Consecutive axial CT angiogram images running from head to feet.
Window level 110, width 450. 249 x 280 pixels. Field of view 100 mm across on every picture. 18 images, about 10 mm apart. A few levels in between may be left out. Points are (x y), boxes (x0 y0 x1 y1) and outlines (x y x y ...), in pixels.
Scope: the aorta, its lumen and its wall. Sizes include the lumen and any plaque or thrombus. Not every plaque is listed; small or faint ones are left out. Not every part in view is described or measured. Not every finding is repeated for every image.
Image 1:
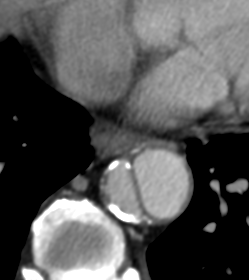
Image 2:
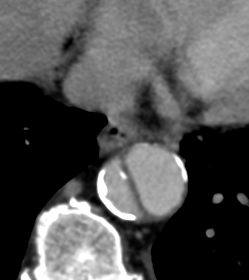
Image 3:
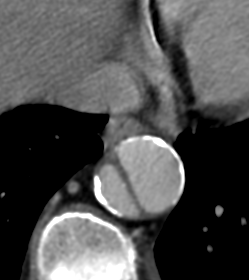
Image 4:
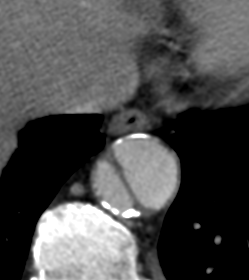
Image 2. Descending thoracic aorta outline (137 141 148 141 156 148 176 154 186 169 186 181 179 202 166 213 156 215 145 212 136 220 129 220 116 217 100 199 97 174 114 159 126 156): dissected, with a true and a false lumen, measuring 37 by 29 mm. True lumen: (120 194), on the right side. False lumen: (158 179), along the left wall, near 170 HU. Wall calcification: (102 190), along the right posterior wall; (123 175), along the right wall; (179 162), along the left anterior wall.
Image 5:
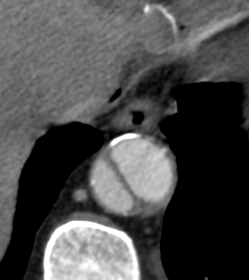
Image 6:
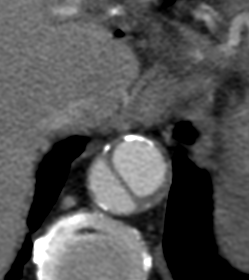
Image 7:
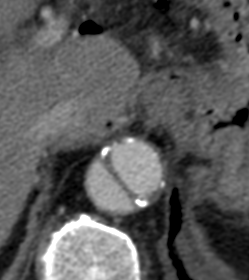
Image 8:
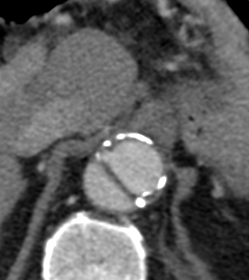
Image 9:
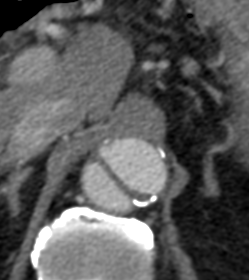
Image 6. Aorta outline (122 136 149 139 161 154 168 170 168 183 161 198 139 212 102 210 95 204 95 194 90 188 92 168 102 148): dissection, with two lumens, 33 x 30 mm. True lumen: (108 189), along the right posterior wall. False lumen: (142 169), on the left anterior side, about 190 HU. Non-calcified plaque or thrombus: (108 156), on the right anterior side; (143 203), along the left posterior wall. Wall calcification: (107 147), on the right anterior side; (130 137), along the anterior wall.
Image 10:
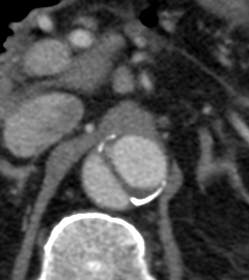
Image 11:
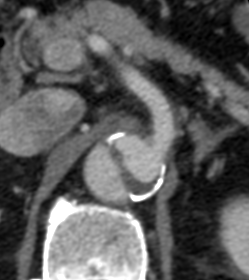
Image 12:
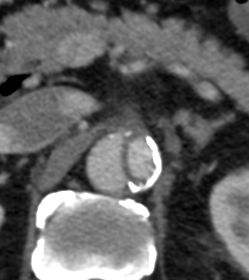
Image 10. Aorta outline (107 134 134 134 158 145 166 163 166 183 151 200 114 208 101 205 87 191 84 185 85 161): dissection, with two lumens, diameter about 32 mm. True lumen: (102 185), on the right posterior side. False lumen: (138 159), on the left anterior side, about 190 HU. Wall calcification: (135 201), along the left posterior wall.
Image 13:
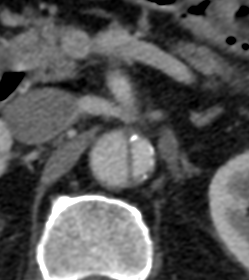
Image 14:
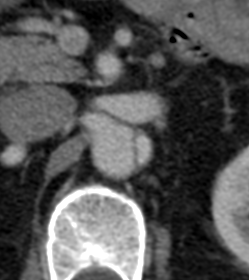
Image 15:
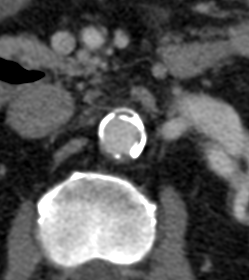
Image 13. Abdominal aorta outline (113 132 137 134 153 148 153 163 142 177 132 177 125 182 109 185 94 172 92 151 104 136): dissection, with two lumens, measuring 26 by 21 mm. True lumen: (109 159), on the right side. False lumen: (138 155), on the left side, near 190 HU. Wall calcification: (134 137), along the left anterior wall.
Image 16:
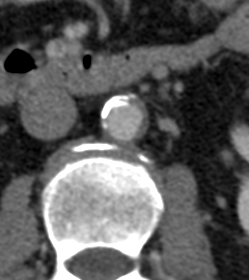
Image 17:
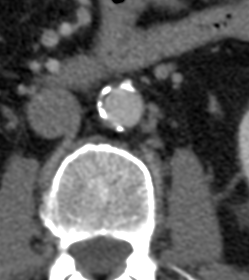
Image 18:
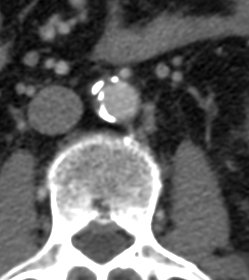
Image 16. Abdominal aorta outline (124 92 130 92 146 111 143 131 131 140 117 140 102 128 104 104 111 97): no aneurysm, dissection or stenosis, diameter about 19 mm. Patent lumen: (124 124). Non-calcified plaque or thrombus: (140 107), on the left side. Wall calcification: (106 109), on the right anterior side.
Summary:
Dissection of the descending thoracic aorta and abdominal aorta, seen from images 1 to 14, widest on image 3 (short axis about 33 mm). Calcified plaque and non-calcified plaque or thrombus.